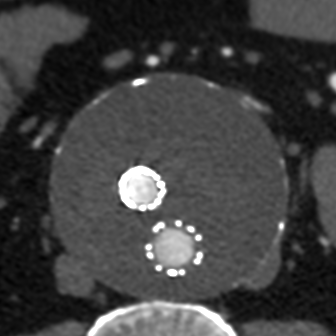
CT angiogram of the abdomen, axial slice.
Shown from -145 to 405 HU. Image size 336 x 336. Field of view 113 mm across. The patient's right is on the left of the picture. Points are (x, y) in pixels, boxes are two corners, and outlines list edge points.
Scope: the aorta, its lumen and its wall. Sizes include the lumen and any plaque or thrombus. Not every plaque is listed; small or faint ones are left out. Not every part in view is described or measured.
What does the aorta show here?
Abdominal aorta (59, 73)-(283, 299): aneurysm, diameter about 77 mm. Lumen: outline (134, 170) (153, 174) (161, 188) (147, 205) (137, 205) (123, 196) (123, 187) (129, 183), on the right side; outline (175, 228) (183, 228) (194, 240) (189, 247) (192, 257) (187, 257) (183, 265) (163, 265) (158, 257) (158, 243) (167, 229), on the posterior side. Non-calcified wall material: (213, 157), nearly circumferential. Wall calcification: (138, 82), along the anterior wall. Bright stent struts ring the lumen.